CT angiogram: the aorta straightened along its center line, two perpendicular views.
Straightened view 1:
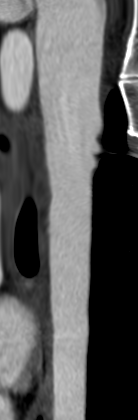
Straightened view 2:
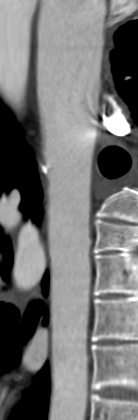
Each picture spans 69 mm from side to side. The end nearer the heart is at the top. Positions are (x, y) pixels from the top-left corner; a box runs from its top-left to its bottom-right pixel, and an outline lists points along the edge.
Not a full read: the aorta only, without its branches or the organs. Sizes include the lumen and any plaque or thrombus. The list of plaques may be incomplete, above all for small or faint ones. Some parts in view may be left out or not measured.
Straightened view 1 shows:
Aorta from the ascending part to the descending thoracic part outline (36, 0) (97, 0) (104, 12) (97, 84) (100, 127) (95, 137) (99, 150) (94, 154) (95, 164) (88, 182) (83, 419) (54, 419) (50, 261) (53, 195) (39, 84) (36, 43) (39, 8): single lumen, without aneurysm or stenosis, up to about 32 mm wide on this picture.
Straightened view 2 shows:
Aorta from the ascending part to the descending thoracic part outline (42, 0) (104, 0) (105, 3) (98, 111) (89, 136) (95, 142) (88, 186) (89, 291) (85, 328) (86, 397) (82, 419) (51, 419) (54, 360) (50, 181) (37, 81): not aneurysmal, dissected or narrowed, greatest width here about 32 mm.
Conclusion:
No aneurysm, dissection or stenosis here.